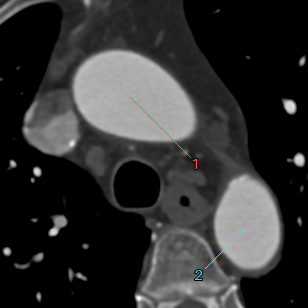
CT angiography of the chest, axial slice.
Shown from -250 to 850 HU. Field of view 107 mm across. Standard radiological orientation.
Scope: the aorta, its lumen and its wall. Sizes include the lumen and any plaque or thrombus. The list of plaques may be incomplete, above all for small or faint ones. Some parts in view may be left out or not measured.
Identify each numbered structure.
1. Contrast-filled lumen of the ascending aorta.
2. Contrast-filled lumen of the descending aorta.
No aneurysm, dissection or stenosis here.